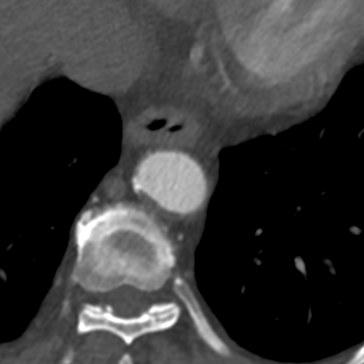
CT angiography of the aorta, axial slice.
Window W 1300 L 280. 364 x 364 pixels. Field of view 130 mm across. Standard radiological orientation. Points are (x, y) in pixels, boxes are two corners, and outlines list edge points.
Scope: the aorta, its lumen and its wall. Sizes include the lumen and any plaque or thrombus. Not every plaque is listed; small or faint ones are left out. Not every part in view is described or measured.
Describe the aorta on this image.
Aorta: (131, 151)-(205, 214)
- finding: no aneurysm, dissection or stenosis
- size: measuring 27 by 23 mm
- wall calcification: (137, 186), on the right side